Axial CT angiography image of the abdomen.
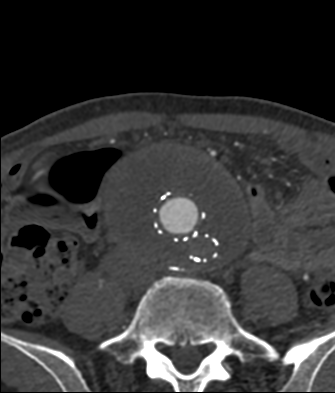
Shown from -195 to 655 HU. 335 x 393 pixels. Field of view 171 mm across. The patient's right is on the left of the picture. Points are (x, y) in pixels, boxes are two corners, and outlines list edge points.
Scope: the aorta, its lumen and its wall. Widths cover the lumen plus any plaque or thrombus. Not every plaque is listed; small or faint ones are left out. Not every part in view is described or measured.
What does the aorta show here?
Abdominal aorta: outline (166, 139) (194, 145) (210, 152) (232, 174) (247, 198) (251, 214) (247, 240) (239, 252) (222, 265) (194, 273) (181, 273) (160, 268) (130, 256) (115, 242) (107, 229) (103, 213) (107, 172) (135, 148)
- finding: aneurysmal
- size: about 66 mm wide, cut at a slant
- patent lumen: (178, 215)
- non-calcified plaque or thrombus: (173, 169), nearly circumferential
- calcified plaque: (175, 268), on the posterior side
A stent is in place; its struts show as bright spots around the lumen.